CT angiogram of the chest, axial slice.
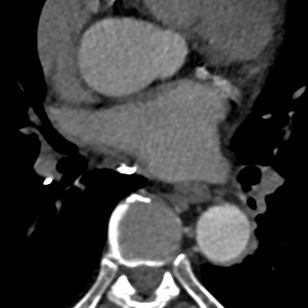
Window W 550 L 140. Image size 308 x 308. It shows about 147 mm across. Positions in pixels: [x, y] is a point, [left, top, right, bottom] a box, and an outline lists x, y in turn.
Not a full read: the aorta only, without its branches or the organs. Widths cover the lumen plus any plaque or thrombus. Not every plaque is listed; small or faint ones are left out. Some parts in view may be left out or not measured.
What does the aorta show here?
Proximal ascending aorta outline [103, 20, 137, 21, 150, 24, 161, 31, 178, 34, 184, 40, 184, 58, 171, 75, 157, 75, 129, 93, 112, 95, 100, 92, 83, 77, 79, 65, 79, 49, 85, 32]: slightly wide (borderline), with no dissection or stenosis, short axis about 35 mm (oblique cut).
Descending aorta outline [224, 206, 236, 207, 246, 217, 248, 237, 244, 248, 235, 257, 213, 259, 200, 248, 197, 241, 197, 227, 200, 218, 210, 208]: not aneurysmal, dissected or narrowed, diameter about 26 mm. Patent lumen: near 220 HU.